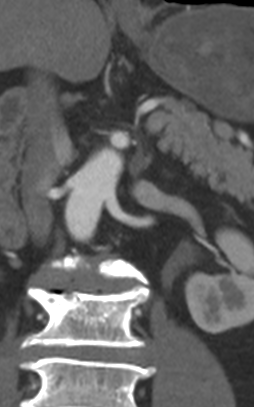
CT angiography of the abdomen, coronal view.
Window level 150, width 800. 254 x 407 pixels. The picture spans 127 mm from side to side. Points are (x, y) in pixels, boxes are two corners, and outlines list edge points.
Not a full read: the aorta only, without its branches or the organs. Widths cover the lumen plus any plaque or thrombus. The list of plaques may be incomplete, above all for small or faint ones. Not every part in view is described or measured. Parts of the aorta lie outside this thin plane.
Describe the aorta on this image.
[{"segment": "abdominal aorta", "location": "outline (103, 151) (111, 151) (119, 159) (119, 168) (114, 175) (114, 198) (99, 204) (90, 234) (77, 236) (70, 227) (66, 215) (74, 189) (70, 182) (77, 172) (84, 169)", "finding": "no aneurysm, dissection or stenosis", "size": "up to about 19 mm wide on this picture"}]